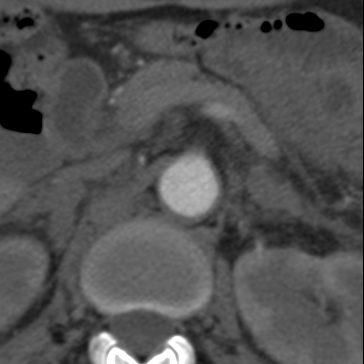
CT angiography of the abdomen, axial slice.
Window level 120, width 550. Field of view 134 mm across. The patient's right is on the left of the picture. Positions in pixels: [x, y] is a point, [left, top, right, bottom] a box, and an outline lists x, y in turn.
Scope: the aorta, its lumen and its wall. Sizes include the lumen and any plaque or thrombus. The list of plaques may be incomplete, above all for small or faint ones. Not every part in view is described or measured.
FINDINGS
Abdominal aorta [160, 157, 217, 215]: single lumen, without aneurysm or stenosis, about 22 mm across.
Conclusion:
No aneurysm, dissection or stenosis here.